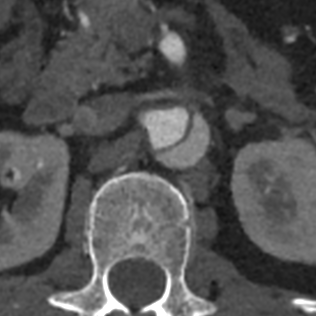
Transverse CT angiogram image through the abdomen.
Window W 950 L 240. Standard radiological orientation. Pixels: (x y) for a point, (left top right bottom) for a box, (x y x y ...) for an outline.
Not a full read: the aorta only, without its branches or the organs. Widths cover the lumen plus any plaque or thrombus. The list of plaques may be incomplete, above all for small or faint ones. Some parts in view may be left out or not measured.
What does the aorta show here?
Abdominal aorta: (143 108 208 164)
- finding: dissection
- true lumen: (166 127), on the right anterior side
- false lumen: outline (194 117 201 117 206 125 208 141 204 152 192 164 170 164 167 158 159 160 161 154 171 152 173 147 178 147 189 138), on the left posterior side, about 260 HU